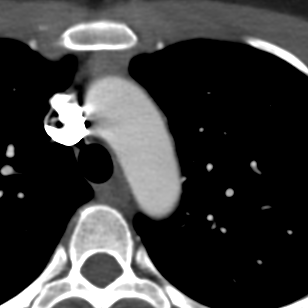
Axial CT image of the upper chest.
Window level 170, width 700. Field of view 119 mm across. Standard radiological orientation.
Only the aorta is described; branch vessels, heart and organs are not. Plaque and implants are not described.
Aortic parts shown: aortic arch.
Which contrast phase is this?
Arterial phase. The aortic blood measures about 310 HU.
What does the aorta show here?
Normal aorta.